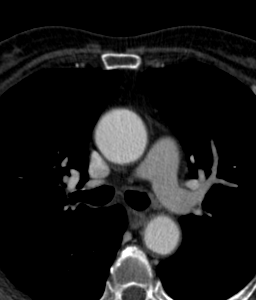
CT angiogram of the chest, axial slice.
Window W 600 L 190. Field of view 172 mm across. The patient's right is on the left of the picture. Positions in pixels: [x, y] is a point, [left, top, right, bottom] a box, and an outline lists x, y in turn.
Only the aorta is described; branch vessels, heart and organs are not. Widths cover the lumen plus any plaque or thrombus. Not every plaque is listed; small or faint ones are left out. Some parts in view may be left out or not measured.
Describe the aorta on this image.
Ascending aorta: [96, 110, 145, 162]
- finding: no aneurysm, dissection or stenosis
- size: diameter about 34 mm
- lumen: near 300 HU
Descending thoracic aorta: [145, 216, 178, 253]
- finding: single lumen, without aneurysm or stenosis
- size: diameter about 24 mm
- lumen: about 290 HU